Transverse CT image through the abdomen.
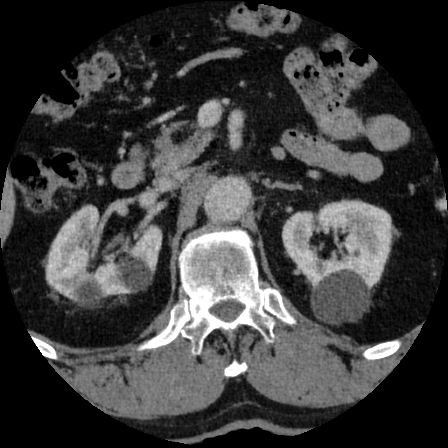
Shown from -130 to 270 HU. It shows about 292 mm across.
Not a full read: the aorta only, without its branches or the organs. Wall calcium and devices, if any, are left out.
The image passes through the abdominal aorta.
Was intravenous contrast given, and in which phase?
Contrast-enhanced, venous phase. The aortic blood measures about 120 HU.
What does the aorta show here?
No significant aortic disease.